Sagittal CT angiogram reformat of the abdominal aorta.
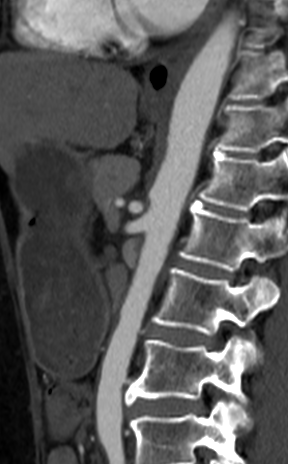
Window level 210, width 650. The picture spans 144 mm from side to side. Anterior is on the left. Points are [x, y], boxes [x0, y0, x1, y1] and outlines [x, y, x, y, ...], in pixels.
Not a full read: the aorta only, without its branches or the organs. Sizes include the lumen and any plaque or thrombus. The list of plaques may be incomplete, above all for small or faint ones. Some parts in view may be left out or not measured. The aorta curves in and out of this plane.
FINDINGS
Aorta from the descending thoracic part to the abdominal part outline [221, 27, 227, 27, 232, 33, 227, 63, 202, 135, 191, 182, 154, 275, 127, 358, 119, 388, 120, 422, 119, 427, 115, 427, 99, 419, 97, 406, 105, 359, 145, 246, 144, 223, 152, 207, 151, 190, 167, 157, 176, 99, 194, 62]: single lumen, without aneurysm or stenosis, greatest width here about 18 mm.
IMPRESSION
No aneurysm, dissection or stenosis here.